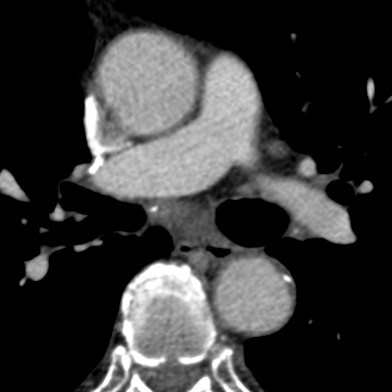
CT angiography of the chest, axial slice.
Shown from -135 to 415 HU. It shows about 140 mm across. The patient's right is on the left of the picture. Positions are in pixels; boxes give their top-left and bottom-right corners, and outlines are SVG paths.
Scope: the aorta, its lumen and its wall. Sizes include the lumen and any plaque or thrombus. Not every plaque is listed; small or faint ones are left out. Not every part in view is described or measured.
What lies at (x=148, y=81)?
Contrast-filled lumen of the ascending aorta.
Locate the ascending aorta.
x1=100 y1=32 x2=196 y2=134.
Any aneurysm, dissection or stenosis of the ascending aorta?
Borderline in width, below aneurysm size; no dissection or stenosis.
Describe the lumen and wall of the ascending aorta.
Contrast-filled lumen: about 230 HU.
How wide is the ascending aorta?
Measuring 37 by 34 mm.
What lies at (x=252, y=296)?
Contrast-filled lumen of the descending aorta.
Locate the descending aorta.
x1=209 y1=250 x2=292 y2=333.
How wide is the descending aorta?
Diameter about 30 mm.
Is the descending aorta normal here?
Not aneurysmal, dissected or narrowed.
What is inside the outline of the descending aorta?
Contrast-filled lumen: outline M258 257L267 261L285 281L290 299L288 313L273 328L240 330L222 316L223 312L216 303V290L222 273L231 263Z. Non-calcified plaque or thrombus: outline M239 250H262L275 256L285 268L276 271L261 256L233 260L221 273L215 290V303L222 317L218 320L209 303L210 275L224 257Z, along the right anterior wall, about 50 HU. Calcified plaque: (x=286, y=278), along the left wall.